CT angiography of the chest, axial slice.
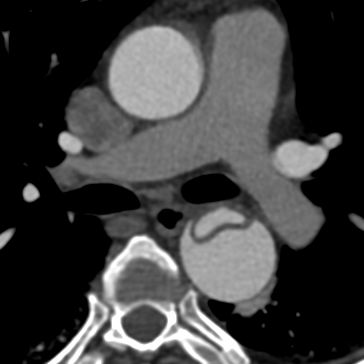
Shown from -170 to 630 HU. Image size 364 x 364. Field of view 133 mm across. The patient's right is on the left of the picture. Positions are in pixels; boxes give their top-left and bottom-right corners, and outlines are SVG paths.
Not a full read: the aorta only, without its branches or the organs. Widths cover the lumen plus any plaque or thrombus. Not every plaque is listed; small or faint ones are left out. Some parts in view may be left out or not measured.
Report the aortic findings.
Ascending aorta: x1=109 y1=26 x2=202 y2=118
- finding: not aneurysmal, dissected or narrowed
- size: diameter about 34 mm
- patent lumen: about 370 HU
Descending thoracic aorta: x1=181 y1=209 x2=273 y2=302
- finding: dissected, with a true and a false lumen
- size: diameter about 34 mm
- true lumen: outline M218 209L234 211L243 219L240 223L225 221L198 236L195 226L201 218Z, on the anterior side, about 350 HU
- false lumen: (x=234, y=265), near 340 HU
The ascending aorta is spared here and on the rest of the scan: Stanford type B.